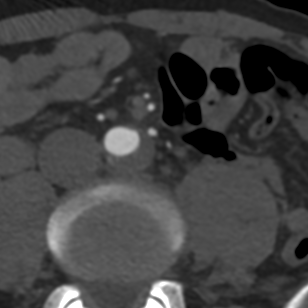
CT angiogram of the abdomen, axial slice.
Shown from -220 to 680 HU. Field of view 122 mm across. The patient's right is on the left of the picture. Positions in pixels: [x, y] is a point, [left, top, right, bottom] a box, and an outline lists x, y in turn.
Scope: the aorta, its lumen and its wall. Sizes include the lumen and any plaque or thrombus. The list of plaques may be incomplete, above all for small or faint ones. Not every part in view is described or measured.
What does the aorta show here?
Abdominal aorta [105, 125, 154, 173]: dissected segment, diameter about 20 mm. True lumen: outline [117, 127, 134, 130, 137, 134, 136, 147, 129, 153, 116, 155, 106, 149, 106, 134], along the right anterior wall. Non-calcified wall material: [138, 159], along the left posterior wall.